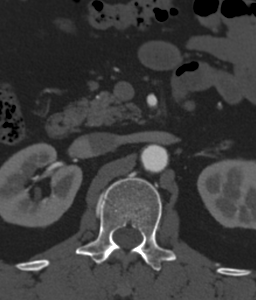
CT angiography of the abdomen, axial slice.
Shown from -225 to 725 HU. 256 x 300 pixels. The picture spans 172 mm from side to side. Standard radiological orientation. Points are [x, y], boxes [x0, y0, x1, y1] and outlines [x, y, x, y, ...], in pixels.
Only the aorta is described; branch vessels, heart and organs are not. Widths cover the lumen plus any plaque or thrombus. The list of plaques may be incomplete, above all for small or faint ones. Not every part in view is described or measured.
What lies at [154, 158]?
Patent lumen of the abdominal aorta.
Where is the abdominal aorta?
Outline [151, 145, 163, 148, 167, 155, 166, 164, 158, 171, 147, 169, 142, 161, 143, 151].
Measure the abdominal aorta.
About 18 mm across.
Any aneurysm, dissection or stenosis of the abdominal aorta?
Not aneurysmal, dissected or narrowed.
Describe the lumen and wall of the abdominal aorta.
Patent lumen: near 410 HU.